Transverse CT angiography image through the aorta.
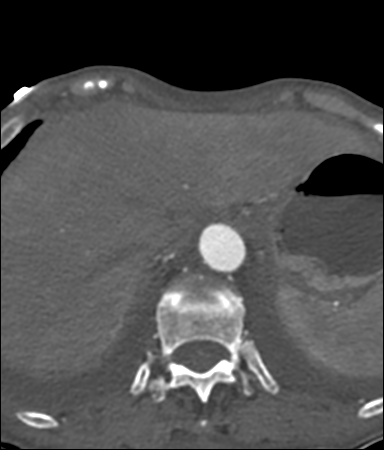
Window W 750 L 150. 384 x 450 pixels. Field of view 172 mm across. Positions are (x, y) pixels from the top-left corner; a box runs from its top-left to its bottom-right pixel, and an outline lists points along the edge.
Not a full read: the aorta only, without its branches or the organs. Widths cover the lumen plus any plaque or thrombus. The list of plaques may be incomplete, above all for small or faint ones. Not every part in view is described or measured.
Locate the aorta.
(201, 225)-(243, 269).
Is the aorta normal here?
Not aneurysmal, dissected or narrowed.
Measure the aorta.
Measuring 21 by 18 mm.
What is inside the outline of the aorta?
Patent lumen: about 410 HU.